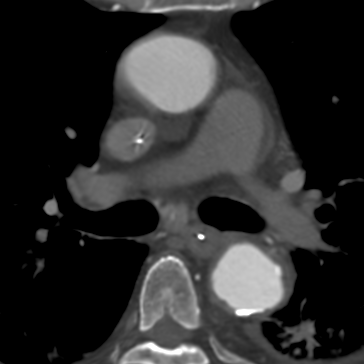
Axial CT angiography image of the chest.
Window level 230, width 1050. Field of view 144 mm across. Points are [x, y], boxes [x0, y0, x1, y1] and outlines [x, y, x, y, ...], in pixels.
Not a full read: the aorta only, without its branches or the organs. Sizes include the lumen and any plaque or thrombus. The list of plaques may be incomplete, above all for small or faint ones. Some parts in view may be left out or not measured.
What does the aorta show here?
Ascending aorta [121, 34, 215, 111]: not aneurysmal, dissected or narrowed, about 34 mm across. Non-calcified plaque or thrombus: [134, 94], on the right posterior side.
Descending thoracic aorta [211, 243, 291, 316]: mild dilatation, 32 x 29 mm. Patent lumen: outline [241, 243, 255, 246, 281, 270, 283, 296, 272, 306, 264, 309, 260, 306, 235, 309, 212, 288, 212, 272, 218, 261, 233, 245], about 510 HU. Non-calcified plaque or thrombus: [222, 303], on the right posterior side; [272, 256], on the left anterior side; [286, 270], on the left side. Wall calcification: [246, 312], along the posterior wall.